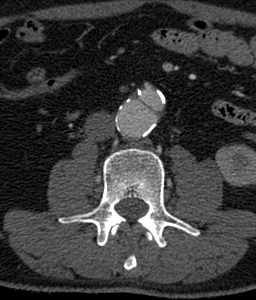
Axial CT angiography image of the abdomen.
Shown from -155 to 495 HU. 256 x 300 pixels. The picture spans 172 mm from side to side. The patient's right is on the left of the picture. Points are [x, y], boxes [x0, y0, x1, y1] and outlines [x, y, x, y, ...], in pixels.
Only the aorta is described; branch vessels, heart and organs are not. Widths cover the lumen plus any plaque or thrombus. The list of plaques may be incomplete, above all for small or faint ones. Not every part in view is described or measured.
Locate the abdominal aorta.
Outline [144, 84, 157, 86, 164, 94, 165, 105, 156, 130, 146, 139, 130, 140, 125, 138, 116, 128, 116, 112, 124, 100, 139, 86].
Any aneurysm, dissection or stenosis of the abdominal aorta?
Dissection.
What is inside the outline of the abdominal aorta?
True lumen: outline [150, 86, 156, 88, 153, 91, 157, 94, 163, 106, 162, 115, 159, 118, 144, 105, 139, 90, 137, 91, 138, 96, 133, 93, 137, 88, 139, 88, 140, 91, 143, 89, 150, 90], on the left anterior side, near 180 HU. False lumen: [140, 117], on the right posterior side, about 180 HU. Calcified plaque: [116, 120], on the right side; [118, 128], on the right posterior side; [128, 100], along the right anterior wall; [139, 92], on the anterior side; [146, 133], along the left posterior wall; [162, 97], on the left anterior side.
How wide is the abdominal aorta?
42 x 29 mm.